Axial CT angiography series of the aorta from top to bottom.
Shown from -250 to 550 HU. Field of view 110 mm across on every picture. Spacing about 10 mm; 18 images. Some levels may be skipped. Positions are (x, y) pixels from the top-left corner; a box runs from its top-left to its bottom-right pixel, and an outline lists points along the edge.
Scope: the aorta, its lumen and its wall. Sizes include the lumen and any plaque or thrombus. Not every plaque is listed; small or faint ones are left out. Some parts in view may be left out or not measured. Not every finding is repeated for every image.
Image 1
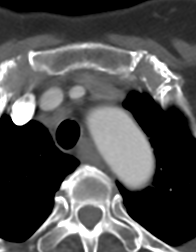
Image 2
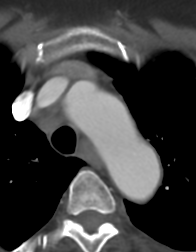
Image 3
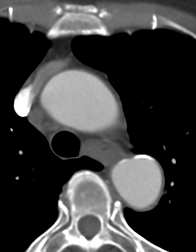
Image 2. Aortic arch outline (84, 82) (91, 82) (98, 91) (109, 94) (122, 104) (132, 123) (135, 135) (153, 152) (158, 164) (159, 177) (152, 191) (144, 198) (131, 197) (117, 185) (96, 145) (68, 115) (67, 94): single lumen, without aneurysm or stenosis, seen along its length, about 26 mm in width.
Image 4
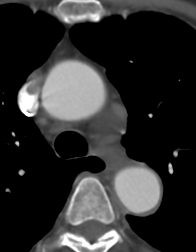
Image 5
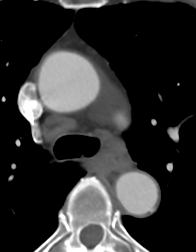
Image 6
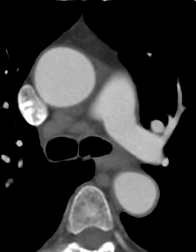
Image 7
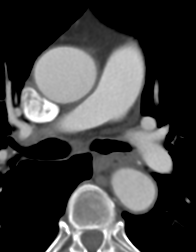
Image 6. Ascending aorta (35, 48)-(93, 105): not aneurysmal, dissected or narrowed, 34 x 32 mm. Descending thoracic aorta (115, 172)-(155, 213): not aneurysmal, dissected or narrowed, 25 x 21 mm.
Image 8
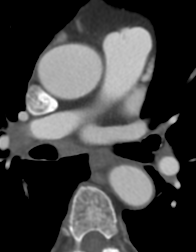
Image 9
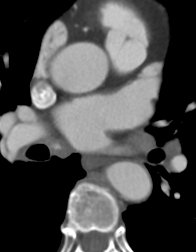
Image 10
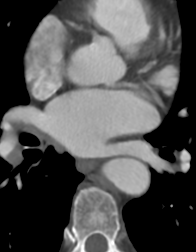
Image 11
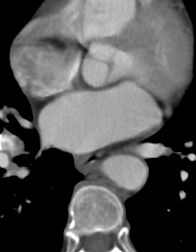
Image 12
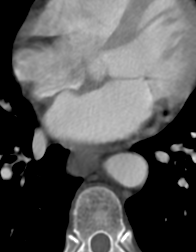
Image 12. Descending thoracic aorta (107, 155)-(146, 185): not aneurysmal, dissected or narrowed, short axis about 17 mm (oblique cut).
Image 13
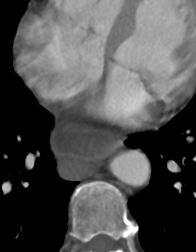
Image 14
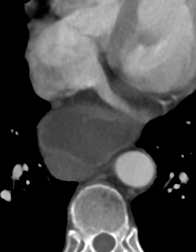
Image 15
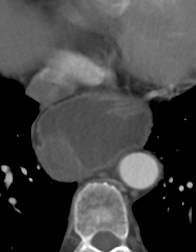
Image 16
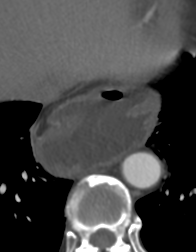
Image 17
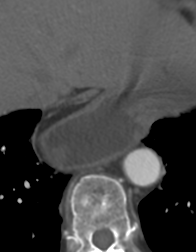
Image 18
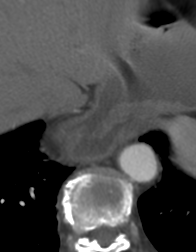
Image 16. Aorta (123, 153)-(159, 187): no aneurysm, dissection or stenosis, diameter about 20 mm.
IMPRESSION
No aneurysm, dissection or stenosis on these images. Atherosclerosis, with calcified plaque.